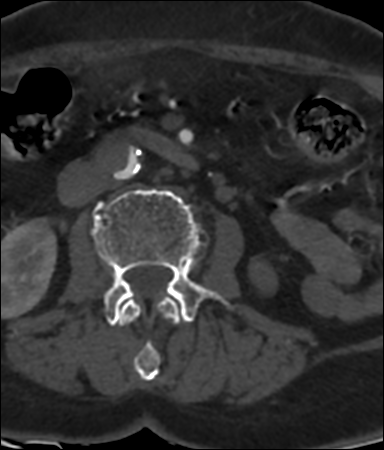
CT angiography of the abdomen, axial slice.
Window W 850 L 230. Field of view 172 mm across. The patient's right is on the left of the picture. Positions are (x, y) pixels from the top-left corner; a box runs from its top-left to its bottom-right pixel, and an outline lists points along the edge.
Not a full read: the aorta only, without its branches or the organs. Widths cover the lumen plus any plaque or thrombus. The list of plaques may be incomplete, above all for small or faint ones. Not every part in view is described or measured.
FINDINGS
Abdominal aorta (99, 140)-(137, 179): dissected, with a true and a false lumen, measuring 18 by 17 mm. True lumen: outline (131, 154) (134, 154) (135, 161) (129, 176) (125, 179) (116, 179) (114, 174) (126, 168), on the left posterior side, about 370 HU. False lumen: outline (109, 140) (113, 143) (115, 140) (128, 140) (134, 144) (134, 147) (129, 149) (125, 168) (116, 171) (113, 176) (106, 174) (99, 164) (99, 152), near 40 HU.
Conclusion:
Dissection of the abdominal aorta.